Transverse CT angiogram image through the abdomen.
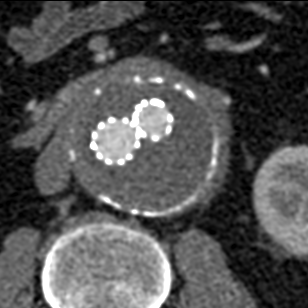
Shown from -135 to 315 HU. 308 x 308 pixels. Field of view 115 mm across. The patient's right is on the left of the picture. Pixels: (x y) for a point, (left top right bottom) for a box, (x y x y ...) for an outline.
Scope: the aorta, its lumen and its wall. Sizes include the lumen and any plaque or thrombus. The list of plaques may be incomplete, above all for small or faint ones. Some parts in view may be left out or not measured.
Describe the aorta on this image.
Abdominal aorta (70 74 219 216): aneurysm, about 54 mm across. Lumen: outline (117 120 133 129 131 142 134 148 121 151 112 159 109 153 98 147 98 135 105 126), on the right side; outline (150 105 165 109 165 123 158 132 149 132 147 126 140 125), on the anterior side. Non-calcified plaque or thrombus: outline (112 82 124 86 168 82 209 116 212 140 207 169 189 194 175 197 176 203 165 207 117 202 113 191 98 187 82 174 71 126). Bright stent struts ring the lumen.